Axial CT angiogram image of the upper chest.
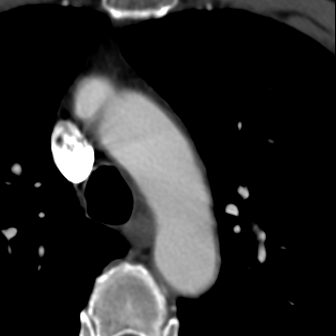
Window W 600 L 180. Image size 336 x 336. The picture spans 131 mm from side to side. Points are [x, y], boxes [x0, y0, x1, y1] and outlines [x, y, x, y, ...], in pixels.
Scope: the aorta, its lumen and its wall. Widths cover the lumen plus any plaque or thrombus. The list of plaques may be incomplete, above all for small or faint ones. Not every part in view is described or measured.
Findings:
Aortic arch outline [127, 92, 148, 99, 177, 128, 187, 142, 208, 195, 215, 269, 213, 280, 197, 292, 178, 290, 159, 271, 154, 259, 156, 216, 135, 178, 109, 152, 99, 137, 99, 125, 104, 116]: no aneurysm, dissection or stenosis, seen along its length, about 26 mm in width.
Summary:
No aneurysm, dissection or stenosis here.